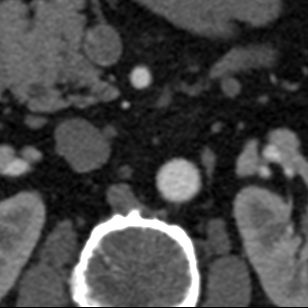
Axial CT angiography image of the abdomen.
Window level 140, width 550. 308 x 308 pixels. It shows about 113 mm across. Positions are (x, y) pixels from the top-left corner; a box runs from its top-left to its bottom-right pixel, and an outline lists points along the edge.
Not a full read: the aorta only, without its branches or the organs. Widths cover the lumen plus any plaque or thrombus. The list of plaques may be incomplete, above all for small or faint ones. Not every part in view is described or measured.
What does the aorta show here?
Abdominal aorta outline (175, 162) (183, 162) (196, 176) (196, 187) (186, 196) (170, 196) (160, 186) (160, 175): unremarkable, measuring 14 by 13 mm.